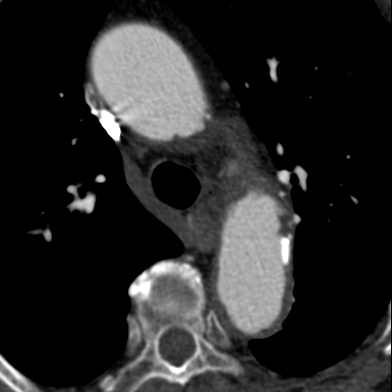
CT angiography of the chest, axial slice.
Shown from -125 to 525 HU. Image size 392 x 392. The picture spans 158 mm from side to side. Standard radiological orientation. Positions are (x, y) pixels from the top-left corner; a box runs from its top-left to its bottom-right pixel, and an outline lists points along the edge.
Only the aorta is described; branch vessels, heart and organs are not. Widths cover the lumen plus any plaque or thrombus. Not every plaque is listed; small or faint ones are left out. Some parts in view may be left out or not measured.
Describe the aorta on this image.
Ascending aorta (93, 24)-(210, 138): borderline in width, below aneurysm size; no dissection or stenosis, short axis about 37 mm (oblique cut). Patent lumen: about 320 HU.
Descending aorta (212, 159)-(291, 336): mild dilatation, seen along its length, about 31 mm in width. Patent lumen: outline (251, 192) (257, 197) (268, 196) (278, 209) (278, 259) (284, 279) (278, 314) (271, 323) (253, 332) (244, 331) (234, 322) (217, 289) (224, 226) (229, 214) (234, 211) (234, 206), about 310 HU. Non-calcified wall material: (215, 279); outline (243, 169) (261, 174) (278, 188) (276, 194) (285, 198) (288, 208) (286, 224) (289, 231) (277, 234) (279, 209) (268, 195) (257, 196) (251, 191) (233, 206) (231, 213) (224, 209) (221, 203) (222, 183) (229, 174); outline (288, 265) (290, 294) (280, 322) (273, 329) (256, 336) (233, 331) (219, 311) (216, 295) (220, 296) (231, 319) (240, 329) (244, 332) (258, 332) (271, 324) (279, 314) (286, 279) (284, 267). Wall calcification: (285, 242).